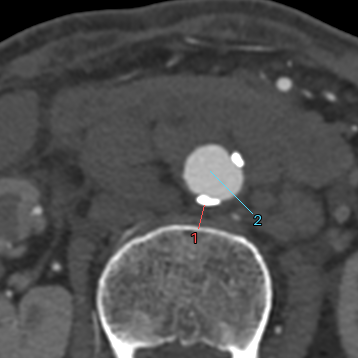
Axial CT angiogram image of the abdomen.
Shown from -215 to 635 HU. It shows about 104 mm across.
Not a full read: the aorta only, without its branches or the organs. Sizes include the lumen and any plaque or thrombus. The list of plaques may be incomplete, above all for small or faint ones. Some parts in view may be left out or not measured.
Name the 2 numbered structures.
1. Calcified plaque in the abdominal aorta.
2. Lumen of the abdominal aorta.
No aneurysm, dissection or stenosis here. Atherosclerosis, with calcified plaque.